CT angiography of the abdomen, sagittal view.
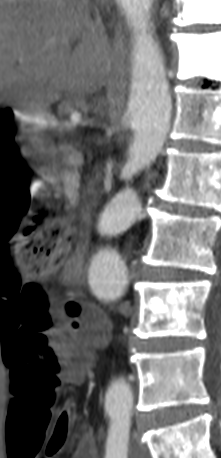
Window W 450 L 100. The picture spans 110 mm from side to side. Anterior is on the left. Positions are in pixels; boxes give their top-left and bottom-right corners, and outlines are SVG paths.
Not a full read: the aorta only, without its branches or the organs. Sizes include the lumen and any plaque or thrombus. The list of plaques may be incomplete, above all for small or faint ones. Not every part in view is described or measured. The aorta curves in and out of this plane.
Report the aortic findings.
Aorta from the descending thoracic part to the diaphragm outline M116 0H152L148 12L151 37L162 59L171 101L170 127L162 149L148 165L132 174L127 163L135 132L126 126L125 114L131 92L134 33Z: no aneurysm, dissection or stenosis, greatest width here about 22 mm.
Abdominal aorta outline M122 191L135 192L140 204L139 217L117 235H99L98 224L103 212L112 198Z: single lumen, without aneurysm or stenosis, up to about 16 mm wide on this picture.
Abdominal aorta outline M100 250H114L126 267L127 284L121 295L113 300H106L95 295L90 287V264Z: no aneurysm, dissection or stenosis, greatest width here about 19 mm.
Abdominal aorta outline M114 381H125L128 384L132 396L129 420H111L105 410V396Z: not aneurysmal, dissected or narrowed, up to about 14 mm wide on this picture.